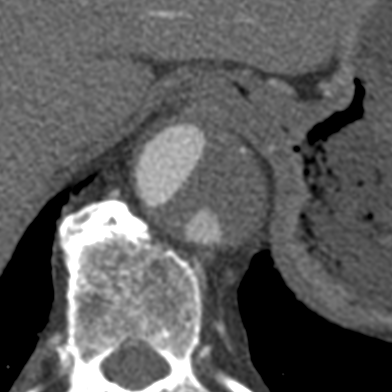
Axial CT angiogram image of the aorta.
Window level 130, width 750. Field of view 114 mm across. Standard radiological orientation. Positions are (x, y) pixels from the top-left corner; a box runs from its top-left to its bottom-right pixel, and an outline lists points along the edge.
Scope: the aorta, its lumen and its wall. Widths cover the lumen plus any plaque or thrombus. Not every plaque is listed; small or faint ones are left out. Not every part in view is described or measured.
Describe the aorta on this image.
Aorta: outline (176, 123) (206, 125) (229, 134) (257, 157) (266, 173) (264, 216) (255, 232) (234, 246) (206, 246) (167, 232) (155, 223) (134, 188) (132, 155) (141, 139) (162, 125)
- finding: dissected, with a true and a false lumen
- size: measuring 43 by 33 mm
- true lumen: outline (183, 123) (195, 125) (202, 132) (202, 156) (171, 198) (149, 207) (136, 185) (139, 155) (165, 127), on the right anterior side, about 270 HU
- false lumen: outline (201, 211) (218, 224) (218, 239) (205, 243) (187, 236) (187, 224), on the posterior side, near 210 HU
- non-calcified wall material: outline (201, 125) (236, 139) (257, 157) (266, 173) (264, 216) (255, 232) (234, 246) (219, 246) (219, 224) (202, 209) (186, 224) (185, 237) (176, 237) (161, 228) (149, 212) (173, 197) (203, 156) (205, 137), along the left wall